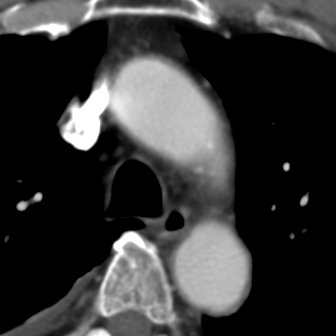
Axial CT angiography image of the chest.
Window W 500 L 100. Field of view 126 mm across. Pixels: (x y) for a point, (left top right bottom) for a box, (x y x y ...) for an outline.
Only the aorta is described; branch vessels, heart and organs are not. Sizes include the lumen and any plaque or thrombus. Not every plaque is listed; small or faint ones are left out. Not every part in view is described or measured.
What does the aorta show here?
Ascending aorta (115 59 216 160): not aneurysmal, dissected or narrowed, short axis about 28 mm (oblique cut).
Descending aorta (176 224 245 309): single lumen, without aneurysm or stenosis, about 26 mm wide, cut at a slant.